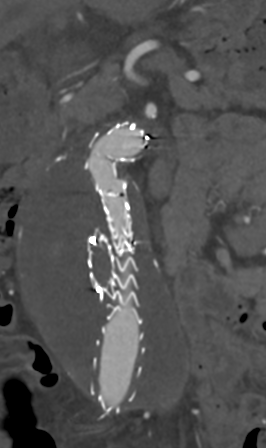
Coronal CT angiography reformat of the abdominal aorta.
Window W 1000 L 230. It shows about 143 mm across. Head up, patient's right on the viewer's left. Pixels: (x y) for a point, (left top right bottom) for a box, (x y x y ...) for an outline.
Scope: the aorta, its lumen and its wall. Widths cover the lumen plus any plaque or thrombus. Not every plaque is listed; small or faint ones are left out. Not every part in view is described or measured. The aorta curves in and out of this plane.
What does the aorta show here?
Abdominal aorta: (97 124 147 161)
- finding: single lumen, without aneurysm or stenosis
- size: cut off-center by this plane
Bright stent struts ring the lumen.
Abdominal aorta: (13 144 191 407)
- finding: aneurysm
- size: greatest width here about 71 mm
- contrast-filled lumen: (100 173); (118 353)
- non-calcified wall material: (53 243); outline (118 170 123 170 128 177 136 180 135 184 119 179 117 177); outline (128 184 141 192 148 248 190 353 188 381 175 405 119 404 133 395 128 387 142 353 131 303 137 298 130 289 137 286 136 278 128 271 136 268 131 255 137 242 126 205)
A stent is in place; its struts show as bright spots around the lumen.